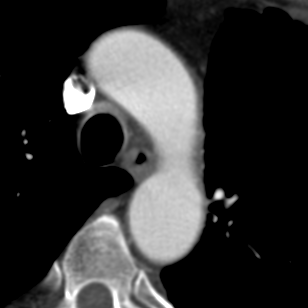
Transverse CT angiography image through the upper chest.
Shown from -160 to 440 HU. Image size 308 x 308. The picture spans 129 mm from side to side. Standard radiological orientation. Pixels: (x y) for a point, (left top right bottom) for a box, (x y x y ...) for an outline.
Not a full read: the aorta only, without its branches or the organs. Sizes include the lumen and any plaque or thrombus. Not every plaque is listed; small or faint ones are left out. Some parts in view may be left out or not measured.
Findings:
Aortic arch outline (116 31 142 32 158 40 182 64 195 90 198 135 190 159 201 196 201 222 190 246 174 259 148 257 130 230 133 196 156 174 161 161 153 137 90 73 89 53 93 46): single lumen, without aneurysm or stenosis, seen along its length, about 30 mm in width.
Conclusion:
No aneurysm, dissection or stenosis here.